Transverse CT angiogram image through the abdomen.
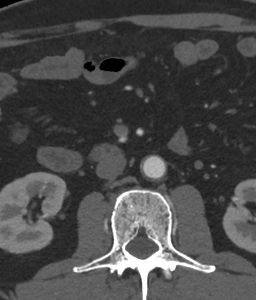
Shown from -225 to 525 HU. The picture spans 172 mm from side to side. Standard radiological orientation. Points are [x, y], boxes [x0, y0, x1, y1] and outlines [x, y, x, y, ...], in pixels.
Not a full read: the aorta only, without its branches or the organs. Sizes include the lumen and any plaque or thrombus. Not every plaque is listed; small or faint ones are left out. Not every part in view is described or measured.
Findings:
Abdominal aorta [140, 154, 166, 180]: single lumen, without aneurysm or stenosis, measuring 18 by 18 mm. Patent lumen: outline [151, 157, 156, 157, 163, 163, 164, 170, 159, 176, 149, 176, 144, 170, 144, 163].
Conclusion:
No aneurysm, dissection or stenosis here.